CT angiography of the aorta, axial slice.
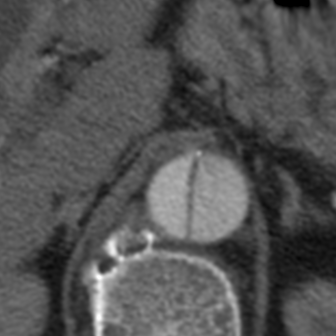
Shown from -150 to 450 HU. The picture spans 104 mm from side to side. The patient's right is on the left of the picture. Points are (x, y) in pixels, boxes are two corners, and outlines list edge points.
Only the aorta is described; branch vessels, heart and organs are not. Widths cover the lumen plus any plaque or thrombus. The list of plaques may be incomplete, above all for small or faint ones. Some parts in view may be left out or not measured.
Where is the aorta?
(150, 152)-(247, 238).
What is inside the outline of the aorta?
True lumen: (168, 196), on the right side, about 230 HU. False lumen: (220, 202), on the left side, near 200 HU.
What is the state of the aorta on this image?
Dissection, with two lumens.
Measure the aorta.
Short axis about 26 mm (oblique cut).